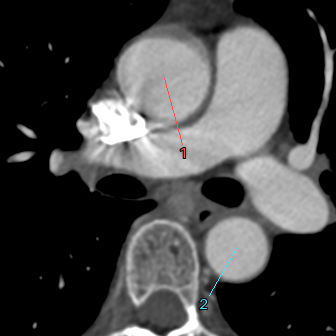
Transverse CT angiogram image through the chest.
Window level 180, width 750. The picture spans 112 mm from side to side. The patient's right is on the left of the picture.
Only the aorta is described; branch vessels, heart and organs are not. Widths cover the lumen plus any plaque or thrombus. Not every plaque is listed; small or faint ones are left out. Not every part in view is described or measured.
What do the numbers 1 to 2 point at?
1. Patent lumen of the ascending aorta.
2. Patent lumen of the descending thoracic aorta.
No aneurysm, dissection or stenosis here.